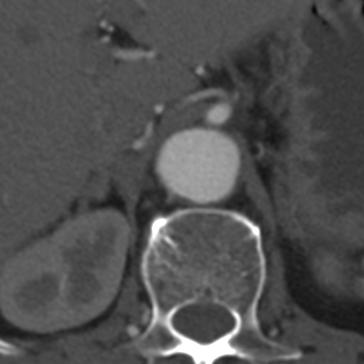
Axial CT angiogram image of the aorta.
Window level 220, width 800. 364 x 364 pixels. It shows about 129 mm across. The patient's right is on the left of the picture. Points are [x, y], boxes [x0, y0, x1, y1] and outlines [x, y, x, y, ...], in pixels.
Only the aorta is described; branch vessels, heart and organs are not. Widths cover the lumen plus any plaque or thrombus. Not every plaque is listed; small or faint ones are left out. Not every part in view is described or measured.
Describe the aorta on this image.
Aorta: outline [185, 129, 211, 129, 236, 146, 238, 168, 235, 180, 217, 200, 194, 202, 181, 196, 166, 185, 158, 171, 158, 158, 164, 143]
- finding: mildly dilated
- size: 29 x 26 mm